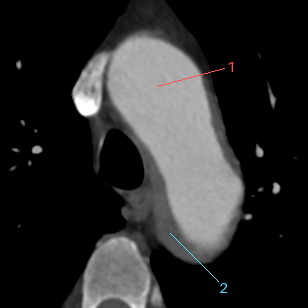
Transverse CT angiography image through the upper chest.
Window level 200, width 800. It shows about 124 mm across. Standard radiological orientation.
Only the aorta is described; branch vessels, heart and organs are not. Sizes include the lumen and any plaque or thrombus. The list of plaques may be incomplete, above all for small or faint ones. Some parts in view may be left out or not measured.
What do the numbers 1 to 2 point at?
1. Patent lumen of the aortic arch.
2. Wall thickening in the aortic arch.
Non-enhancing wall thickening of the aortic arch.